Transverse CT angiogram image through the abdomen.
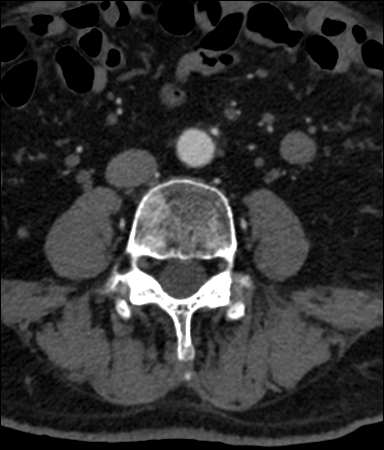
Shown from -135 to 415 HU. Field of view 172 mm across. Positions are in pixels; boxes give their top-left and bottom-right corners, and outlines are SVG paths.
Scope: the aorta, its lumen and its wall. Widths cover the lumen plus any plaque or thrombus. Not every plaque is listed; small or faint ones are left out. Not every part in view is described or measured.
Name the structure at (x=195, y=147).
Lumen of the abdominal aorta.
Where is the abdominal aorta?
x1=179 y1=131 x2=212 y2=164.
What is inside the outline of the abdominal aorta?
Lumen: near 230 HU.
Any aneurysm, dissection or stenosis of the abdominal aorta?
Single lumen, without aneurysm or stenosis.
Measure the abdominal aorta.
About 15 mm across.